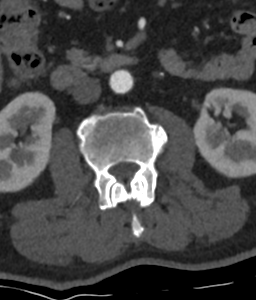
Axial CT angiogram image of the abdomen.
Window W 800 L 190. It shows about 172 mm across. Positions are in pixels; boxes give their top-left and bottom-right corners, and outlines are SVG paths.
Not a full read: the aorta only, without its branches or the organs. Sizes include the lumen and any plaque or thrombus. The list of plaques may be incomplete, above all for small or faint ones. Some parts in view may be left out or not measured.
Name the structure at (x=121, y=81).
Patent lumen of the abdominal aorta.
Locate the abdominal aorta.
x1=111 y1=70 x2=132 y2=93.
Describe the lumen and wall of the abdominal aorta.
Patent lumen: near 410 HU.
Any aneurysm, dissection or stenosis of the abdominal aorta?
Single lumen, without aneurysm or stenosis.
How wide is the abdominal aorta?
16 x 15 mm.